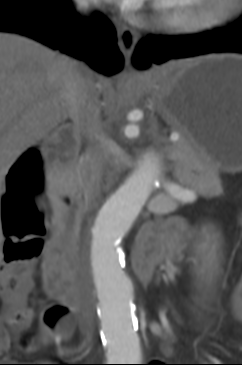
CT angiogram of the abdomen, coronal view.
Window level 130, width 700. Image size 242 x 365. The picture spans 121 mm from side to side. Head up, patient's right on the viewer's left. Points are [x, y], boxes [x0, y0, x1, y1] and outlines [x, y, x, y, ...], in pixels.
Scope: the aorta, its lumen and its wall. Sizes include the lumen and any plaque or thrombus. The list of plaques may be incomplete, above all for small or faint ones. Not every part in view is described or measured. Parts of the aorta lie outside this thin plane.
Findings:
Abdominal aorta outline [140, 165, 157, 166, 159, 185, 147, 191, 143, 204, 119, 242, 124, 260, 124, 267, 120, 269, 130, 283, 138, 321, 138, 363, 108, 363, 108, 349, 101, 336, 100, 298, 96, 294, 92, 264, 93, 228, 104, 205]: single lumen, without aneurysm or stenosis, greatest width here about 18 mm. Wall calcification: [99, 312]; [103, 339]; [117, 241]; [122, 262]; [135, 322]; [157, 184].
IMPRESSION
No aneurysm, dissection or stenosis here. Atherosclerosis, with aortic wall calcification.